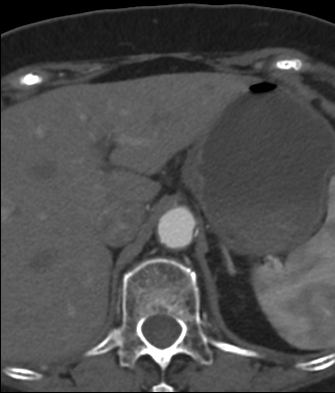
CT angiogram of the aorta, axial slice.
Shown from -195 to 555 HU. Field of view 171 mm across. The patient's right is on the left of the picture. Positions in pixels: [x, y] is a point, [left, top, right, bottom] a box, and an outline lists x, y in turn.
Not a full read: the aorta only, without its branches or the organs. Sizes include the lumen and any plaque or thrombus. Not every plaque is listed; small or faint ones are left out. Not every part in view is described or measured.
Aorta:
Aorta outline [177, 207, 184, 207, 192, 215, 194, 220, 192, 237, 188, 244, 181, 247, 168, 247, 160, 239, 159, 222, 162, 215]: no aneurysm, dissection or stenosis, 22 x 18 mm. Patent lumen: about 310 HU.
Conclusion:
No aneurysm, dissection or stenosis here.